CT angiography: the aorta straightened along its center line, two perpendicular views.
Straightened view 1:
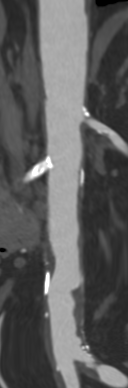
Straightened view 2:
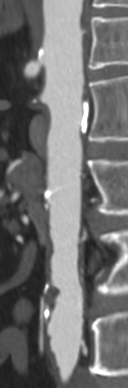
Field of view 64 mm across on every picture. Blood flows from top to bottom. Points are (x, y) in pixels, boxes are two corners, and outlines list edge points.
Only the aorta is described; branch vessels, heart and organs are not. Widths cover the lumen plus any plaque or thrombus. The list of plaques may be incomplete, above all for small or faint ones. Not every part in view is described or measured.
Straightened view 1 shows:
Aorta from the diaphragm to the abdominal part (38, 0)-(89, 253): not aneurysmal, dissected or narrowed, up to about 24 mm wide on this picture. Wall calcification: (86, 112).
Abdominal aorta (44, 244)-(84, 302): thickened wall, lumen only mildly narrowed, greatest width here about 18 mm, over about 3 cm. Contrast-filled lumen: outline (74, 245) (77, 245) (79, 249) (78, 262) (83, 280) (71, 291) (73, 295) (71, 299) (51, 293) (50, 287) (55, 267) (53, 252) (69, 249), near 420 HU. Non-calcified wall material: (51, 263); (78, 295). Wall calcification: (47, 280).
Abdominal aorta (44, 292)-(92, 387): single lumen, without aneurysm or stenosis, greatest width here about 19 mm. Contrast-filled lumen: (64, 334), near 420 HU. Non-calcified wall material: (47, 327); (78, 311). Wall calcification: (46, 292).
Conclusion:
Wall thickening (plaque or thrombus) of the abdominal aorta. Calcified plaque and non-calcified plaque or thrombus.